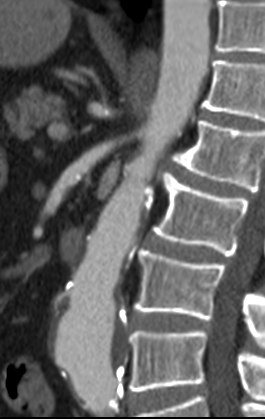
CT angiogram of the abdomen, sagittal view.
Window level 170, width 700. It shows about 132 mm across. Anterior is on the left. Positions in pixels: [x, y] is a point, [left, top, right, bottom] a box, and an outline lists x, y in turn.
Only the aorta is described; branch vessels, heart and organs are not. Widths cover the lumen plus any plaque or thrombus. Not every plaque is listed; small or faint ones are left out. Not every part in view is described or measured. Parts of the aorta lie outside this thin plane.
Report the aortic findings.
Aorta from the descending thoracic part to the abdominal part outline [163, 0, 213, 1, 209, 67, 205, 85, 197, 91, 178, 137, 146, 181, 153, 187, 153, 198, 133, 257, 126, 268, 116, 268, 87, 245, 88, 232, 98, 222, 106, 201, 126, 180, 126, 161, 142, 145, 138, 134, 150, 120, 150, 106, 162, 75]: no aneurysm, dissection or stenosis, up to about 24 mm wide on this picture. Non-calcified plaque or thrombus: [142, 221]; [160, 160]; [210, 20]. Calcified plaque: [131, 254]; [150, 199].
Abdominal aorta [45, 246, 130, 416]: aneurysmal dilatation, greatest width here about 39 mm. Patent lumen: outline [88, 248, 118, 270, 111, 292, 115, 310, 109, 353, 116, 383, 112, 398, 104, 402, 110, 409, 108, 414, 94, 412, 90, 402, 79, 397, 68, 371, 56, 363, 55, 355, 59, 323, 70, 307, 68, 291, 77, 283, 74, 275], near 280 HU. Non-calcified plaque or thrombus: [51, 339]; [115, 293]; [119, 343]. Calcified plaque: [69, 284]; [120, 372]; [122, 313].